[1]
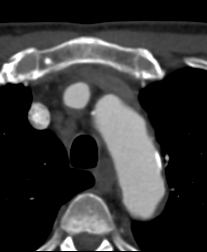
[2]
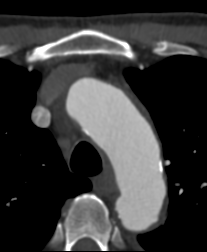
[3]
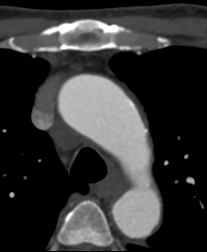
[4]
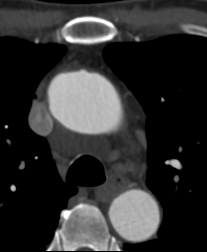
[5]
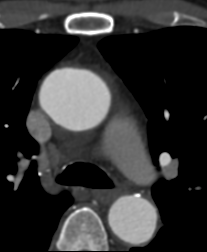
Axial CT angiography series of the aorta from top to bottom.
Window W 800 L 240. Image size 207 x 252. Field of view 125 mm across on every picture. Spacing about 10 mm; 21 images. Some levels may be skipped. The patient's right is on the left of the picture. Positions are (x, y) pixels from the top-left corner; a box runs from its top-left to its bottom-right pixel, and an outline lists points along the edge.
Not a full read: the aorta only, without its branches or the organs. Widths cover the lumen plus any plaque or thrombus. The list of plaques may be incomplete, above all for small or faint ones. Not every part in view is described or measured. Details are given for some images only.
Image 3. Aortic arch outline (82, 74) (101, 76) (117, 85) (131, 100) (142, 123) (148, 128) (145, 135) (149, 148) (148, 175) (150, 187) (159, 201) (159, 218) (145, 236) (128, 236) (114, 220) (112, 207) (134, 186) (121, 161) (70, 126) (59, 112) (58, 96) (62, 85) (68, 79): wider than usual, cut lengthwise, about 36 mm wide. Wall calcification: (131, 104).
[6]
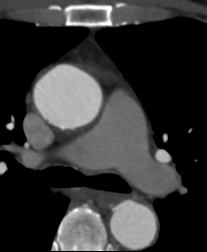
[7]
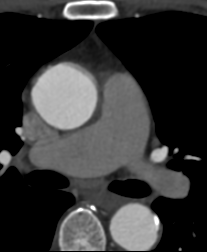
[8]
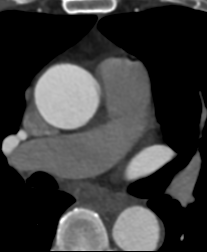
Image 6. Ascending aorta (34, 65)-(101, 130): mild dilatation, measuring 41 by 38 mm. Descending thoracic aorta (110, 200)-(155, 249): single lumen, without aneurysm or stenosis, partly outside the picture.
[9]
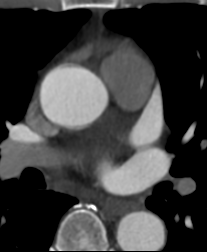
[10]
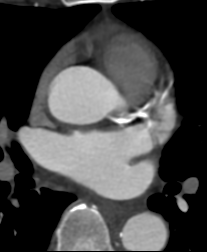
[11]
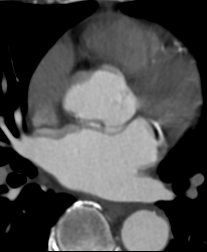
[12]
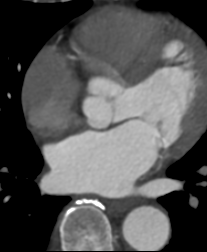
Image 12. Descending thoracic aorta (123, 207)-(169, 250): not aneurysmal, dissected or narrowed, partly outside the picture.
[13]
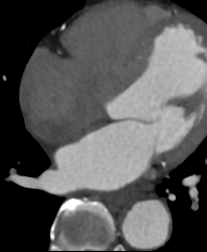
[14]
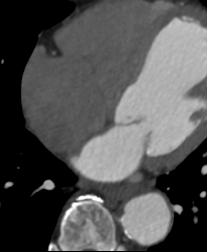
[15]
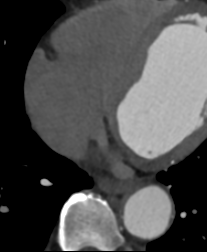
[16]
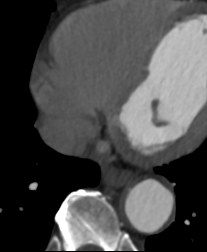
Image 15. Descending thoracic aorta (124, 186)-(170, 238): single lumen, without aneurysm or stenosis, about 30 mm across.
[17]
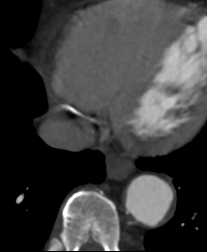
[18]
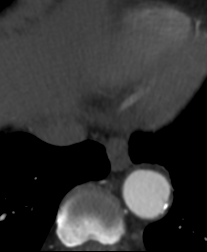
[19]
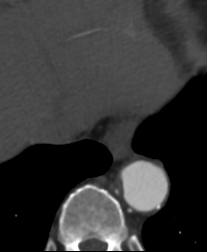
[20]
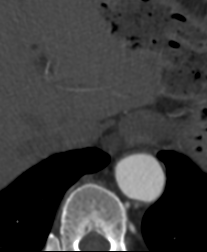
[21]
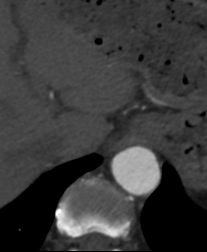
Image 17. Descending thoracic aorta (127, 176)-(172, 224): not aneurysmal, dissected or narrowed, about 29 mm across.
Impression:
Mild dilatation of the ascending aorta, aortic arch and descending thoracic aorta, seen from images 3 to 14. No dissection or stenosis on these images. Aortic wall calcification.